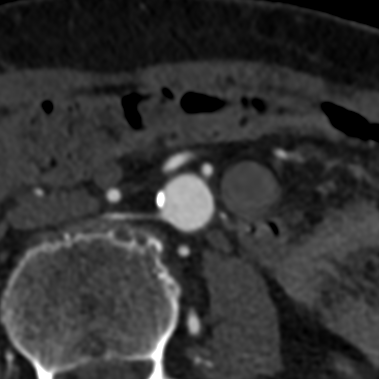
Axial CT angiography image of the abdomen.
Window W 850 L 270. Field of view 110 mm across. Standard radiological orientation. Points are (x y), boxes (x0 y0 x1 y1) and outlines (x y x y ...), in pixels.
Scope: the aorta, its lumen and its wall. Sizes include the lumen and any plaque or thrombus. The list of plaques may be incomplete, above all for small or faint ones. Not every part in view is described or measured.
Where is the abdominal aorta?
(155 174 212 230).
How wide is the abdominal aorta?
Measuring 17 by 16 mm.
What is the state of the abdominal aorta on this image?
Not aneurysmal, dissected or narrowed.
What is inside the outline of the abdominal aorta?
Patent lumen: near 440 HU. Calcified plaque: (160 199), along the right wall.